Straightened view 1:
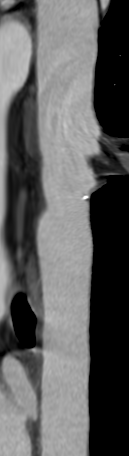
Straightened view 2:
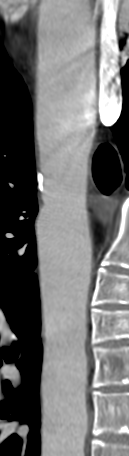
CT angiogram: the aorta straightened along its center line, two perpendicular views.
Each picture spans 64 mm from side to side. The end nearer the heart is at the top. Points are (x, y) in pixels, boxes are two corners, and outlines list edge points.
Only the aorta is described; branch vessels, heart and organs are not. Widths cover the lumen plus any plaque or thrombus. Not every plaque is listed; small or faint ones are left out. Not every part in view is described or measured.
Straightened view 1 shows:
Aorta from the ascending part to the descending thoracic part (36, 0)-(99, 455): no aneurysm, dissection or stenosis, greatest width here about 28 mm. Wall calcification: (85, 197).
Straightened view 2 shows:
Aorta from the ascending part to the descending thoracic part (33, 0)-(97, 455): no aneurysm, dissection or stenosis, greatest width here about 30 mm. Wall calcification: (40, 178).
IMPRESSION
No aneurysm, dissection or stenosis here. Atherosclerosis, with calcified plaque.